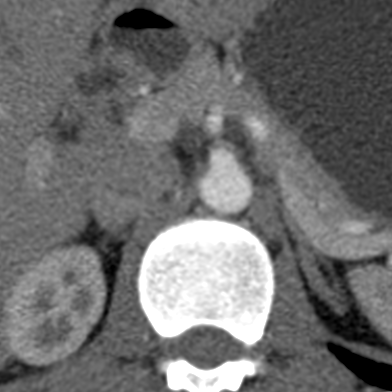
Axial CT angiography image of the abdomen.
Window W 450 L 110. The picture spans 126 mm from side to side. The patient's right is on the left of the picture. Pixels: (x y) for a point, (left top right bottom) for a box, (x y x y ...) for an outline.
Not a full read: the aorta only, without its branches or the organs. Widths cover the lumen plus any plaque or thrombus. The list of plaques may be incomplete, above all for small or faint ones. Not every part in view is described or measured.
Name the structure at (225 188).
Contrast-filled lumen of the abdominal aorta.
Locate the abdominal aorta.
(199 149 250 212).
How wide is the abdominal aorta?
Short axis about 16 mm (oblique cut).
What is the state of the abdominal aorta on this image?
Unremarkable.
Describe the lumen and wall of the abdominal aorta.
Contrast-filled lumen: about 220 HU.